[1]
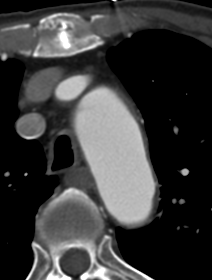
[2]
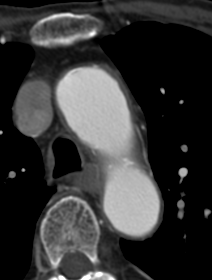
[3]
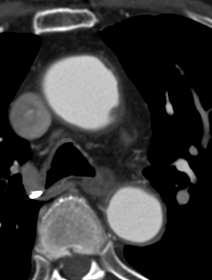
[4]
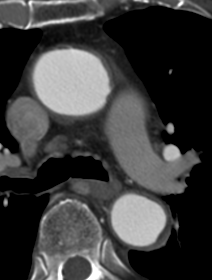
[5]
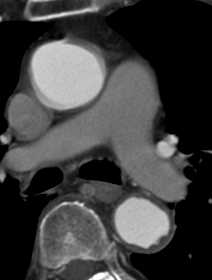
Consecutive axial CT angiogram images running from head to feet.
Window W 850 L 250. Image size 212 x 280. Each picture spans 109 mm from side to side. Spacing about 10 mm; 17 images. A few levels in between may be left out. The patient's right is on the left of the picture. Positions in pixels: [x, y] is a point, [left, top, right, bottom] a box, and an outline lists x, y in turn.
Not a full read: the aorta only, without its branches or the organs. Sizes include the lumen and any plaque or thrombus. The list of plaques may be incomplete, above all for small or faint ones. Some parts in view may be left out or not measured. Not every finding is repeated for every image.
Image 3. Ascending aorta [43, 56, 118, 129]: borderline calibre; not dissected or narrowed, about 35 mm wide, cut at a slant. Descending thoracic aorta [107, 187, 161, 241]: single lumen, without aneurysm or stenosis, measuring 30 by 27 mm.
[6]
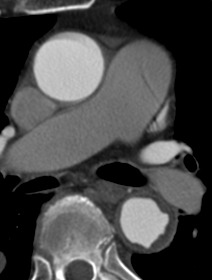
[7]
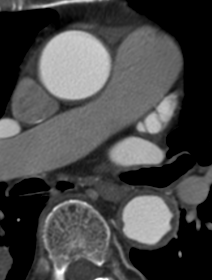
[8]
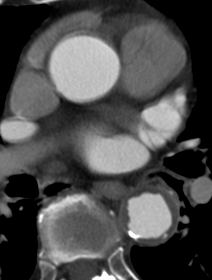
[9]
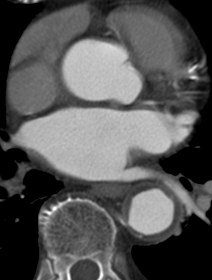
Image 9. Descending thoracic aorta [124, 186, 177, 238]: no aneurysm, dissection or stenosis, diameter about 28 mm. Contrast-filled lumen: [151, 212]. Non-calcified wall material: [127, 207], along the right anterior wall; [163, 232], on the posterior side.
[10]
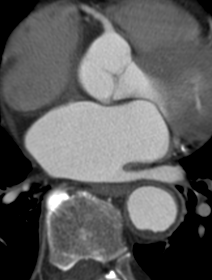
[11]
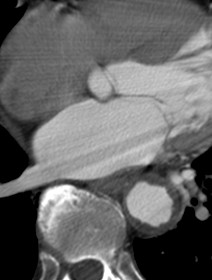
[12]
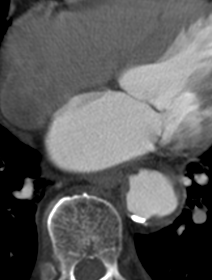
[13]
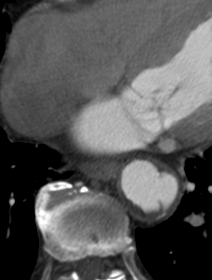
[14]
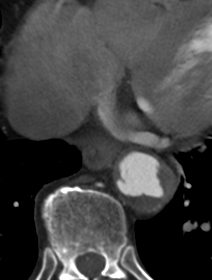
Image 10. Descending thoracic aorta [126, 184, 176, 236]: no aneurysm, dissection or stenosis, measuring 27 by 26 mm. Non-calcified wall material: [147, 233], on the right posterior side.
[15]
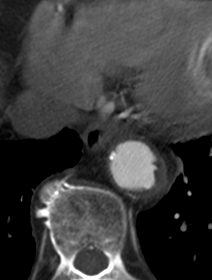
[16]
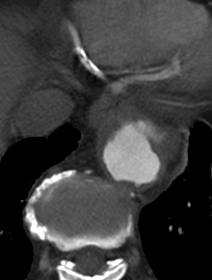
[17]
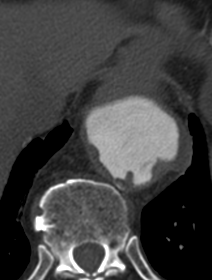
Image 17. Aorta [82, 93, 180, 186]: aneurysmal, measuring 51 by 48 mm. Contrast-filled lumen: [131, 133]. Non-calcified wall material: [92, 151], on the right posterior side; [115, 98], along the anterior wall.
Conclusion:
Aneurysm of the aorta, seen from images 16 to 17, widest on image 17 (short axis about 48 mm). Borderline calibre of the ascending aorta, seen from images 3 to 7. Calcified and non-calcified wall material.